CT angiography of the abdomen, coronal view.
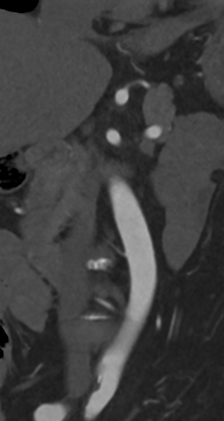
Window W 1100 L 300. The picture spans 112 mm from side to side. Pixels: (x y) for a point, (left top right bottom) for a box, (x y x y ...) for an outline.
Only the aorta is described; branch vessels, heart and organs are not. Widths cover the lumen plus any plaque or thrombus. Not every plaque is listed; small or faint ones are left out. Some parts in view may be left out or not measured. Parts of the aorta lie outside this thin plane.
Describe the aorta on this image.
Abdominal aorta outline (116 183 122 183 127 188 143 218 153 252 154 283 146 309 128 343 117 373 116 383 101 384 99 372 103 358 123 338 131 301 131 266 117 224 112 197 112 187): not aneurysmal, dissected or narrowed, up to about 13 mm wide on this picture.